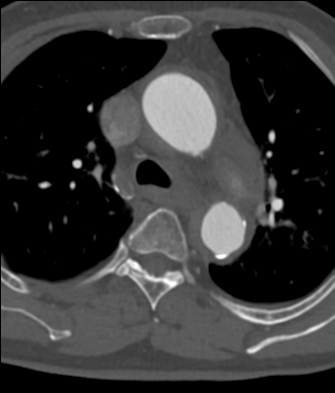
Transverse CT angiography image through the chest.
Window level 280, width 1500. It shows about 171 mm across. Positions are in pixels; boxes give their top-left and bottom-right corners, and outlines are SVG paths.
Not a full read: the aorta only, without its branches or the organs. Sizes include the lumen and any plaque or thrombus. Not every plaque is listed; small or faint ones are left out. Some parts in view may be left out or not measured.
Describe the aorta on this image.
Ascending aorta outline M173 64L183 66L205 79L219 101L213 146L204 158H192L184 151L172 146L156 133L144 114L143 81L156 69Z: slightly wide (borderline), with no dissection or stenosis, short axis about 36 mm (oblique cut). Non-calcified wall material: outline M173 64L193 71L209 83L219 101L217 115L214 105L202 85L179 72H167L153 79L146 87L143 86V81L156 69Z, on the anterior side.
Descending thoracic aorta outline M218 203H226L231 206L247 223L243 248L232 253L223 262H217L200 253L194 247L190 237V225L195 211L203 204Z: single lumen, without aneurysm or stenosis, diameter about 30 mm. Lumen: outline M218 203H226L237 212L241 229L244 232L243 241L230 253L216 254L207 247L202 239L203 219L211 207Z. Non-calcified wall material: outline M203 204L211 205L202 219L201 239L206 247L214 253L212 258L200 253L194 247L190 237L193 216Z, on the right side. Calcified plaque: (x=221, y=256), along the posterior wall.